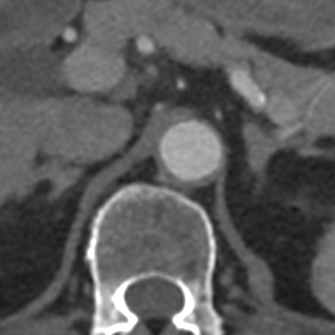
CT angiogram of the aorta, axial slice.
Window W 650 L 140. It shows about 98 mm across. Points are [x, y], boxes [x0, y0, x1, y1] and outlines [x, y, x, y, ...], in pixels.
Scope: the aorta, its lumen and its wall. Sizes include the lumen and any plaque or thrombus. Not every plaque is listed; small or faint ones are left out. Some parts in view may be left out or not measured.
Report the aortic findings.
Aorta: outline [179, 124, 202, 126, 219, 145, 217, 163, 196, 178, 181, 178, 162, 156, 162, 139]
- finding: not aneurysmal, dissected or narrowed
- size: diameter about 16 mm
- contrast-filled lumen: about 240 HU